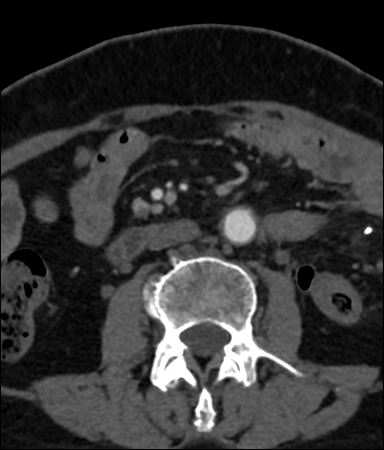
CT angiography of the abdomen, axial slice.
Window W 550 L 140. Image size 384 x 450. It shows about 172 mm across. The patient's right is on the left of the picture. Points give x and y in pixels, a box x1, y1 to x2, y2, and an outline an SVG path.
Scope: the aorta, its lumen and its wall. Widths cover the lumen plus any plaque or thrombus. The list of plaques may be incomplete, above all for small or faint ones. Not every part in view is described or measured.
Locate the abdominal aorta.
x1=225 y1=210 x2=254 y2=242.
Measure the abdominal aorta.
15 x 13 mm.
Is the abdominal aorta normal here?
Not aneurysmal, dissected or narrowed.
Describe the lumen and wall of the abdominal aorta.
Patent lumen: about 260 HU.